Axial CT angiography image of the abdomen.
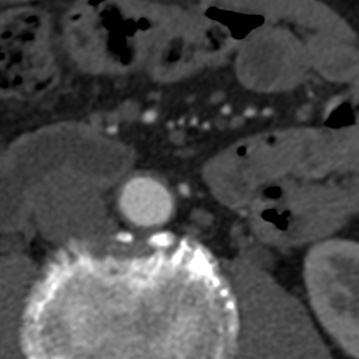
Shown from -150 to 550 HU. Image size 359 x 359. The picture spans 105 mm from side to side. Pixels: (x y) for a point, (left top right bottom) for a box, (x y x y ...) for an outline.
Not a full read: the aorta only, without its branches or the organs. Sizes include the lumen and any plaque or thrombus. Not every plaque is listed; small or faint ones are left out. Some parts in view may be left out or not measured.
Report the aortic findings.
Abdominal aorta outline (141 175 165 180 174 194 172 213 155 227 137 225 122 208 124 188): single lumen, without aneurysm or stenosis, measuring 16 by 15 mm.